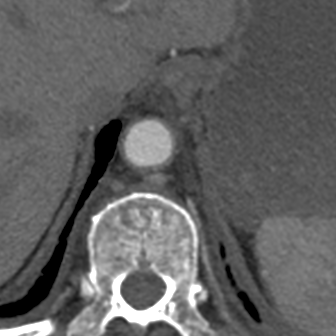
Transverse CT angiography image through the aorta.
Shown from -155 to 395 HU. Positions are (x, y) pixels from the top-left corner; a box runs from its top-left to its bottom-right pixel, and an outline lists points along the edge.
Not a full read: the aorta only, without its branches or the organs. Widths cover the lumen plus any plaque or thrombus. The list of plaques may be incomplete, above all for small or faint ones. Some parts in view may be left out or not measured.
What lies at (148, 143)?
Contrast-filled lumen of the aorta.
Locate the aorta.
(121, 116)-(177, 172).
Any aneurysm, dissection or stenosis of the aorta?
No aneurysm, dissection or stenosis.
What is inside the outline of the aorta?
Contrast-filled lumen: (148, 143), near 220 HU. Non-calcified wall material: (153, 168), on the posterior side; (174, 141), on the left side.